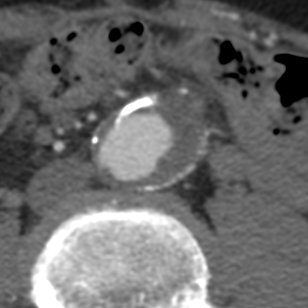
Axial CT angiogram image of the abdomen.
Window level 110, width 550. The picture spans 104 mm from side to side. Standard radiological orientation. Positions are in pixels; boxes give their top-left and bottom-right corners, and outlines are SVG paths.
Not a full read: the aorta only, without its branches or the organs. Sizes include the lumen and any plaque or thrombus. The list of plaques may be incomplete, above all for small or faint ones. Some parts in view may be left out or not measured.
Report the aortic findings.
Abdominal aorta: x1=94 y1=90 x2=205 y2=190
- finding: aneurysm
- size: about 32 mm wide, cut at a slant
- contrast-filled lumen: outline M146 114H157L163 120L171 132L170 145L145 176L139 174L127 180L116 178L110 167L100 162V146L116 121H131L137 115Z, on the right side
- non-calcified wall material: outline M165 90L177 92L197 106L205 124L197 145L199 156L189 166L157 184L127 186L129 179L145 177L172 144L170 128L157 113L151 112L164 98Z, on the left side, about 40 HU
- wall calcification: (x=94, y=140), along the right wall; (x=129, y=108), along the right anterior wall